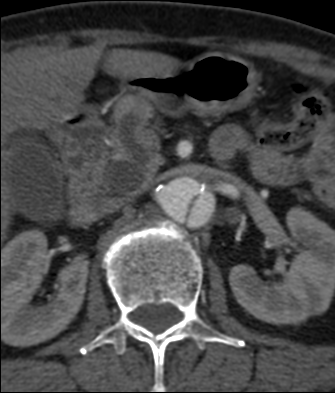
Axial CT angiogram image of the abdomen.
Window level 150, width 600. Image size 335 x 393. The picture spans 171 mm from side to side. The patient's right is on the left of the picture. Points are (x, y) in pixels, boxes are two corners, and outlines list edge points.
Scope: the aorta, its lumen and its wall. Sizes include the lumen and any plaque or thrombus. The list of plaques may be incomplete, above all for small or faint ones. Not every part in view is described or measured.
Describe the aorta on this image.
Abdominal aorta: (164, 179)-(213, 226)
- finding: dissected, with a true and a false lumen
- size: 27 x 24 mm
- true lumen: outline (177, 179) (181, 179) (183, 182) (191, 179) (201, 184) (198, 193) (193, 194) (186, 203) (182, 222) (170, 215) (165, 208) (166, 193) (170, 189) (168, 186), on the right anterior side
- false lumen: outline (207, 190) (211, 192) (209, 220) (199, 226) (190, 226) (189, 220) (193, 217) (191, 215) (194, 201) (202, 199), on the left posterior side, near 230 HU
- wall calcification: (202, 189), on the left anterior side